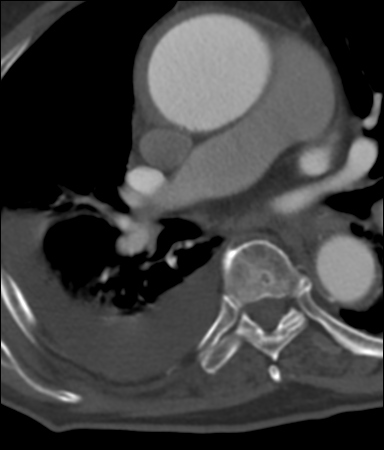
Transverse CT angiography image through the chest.
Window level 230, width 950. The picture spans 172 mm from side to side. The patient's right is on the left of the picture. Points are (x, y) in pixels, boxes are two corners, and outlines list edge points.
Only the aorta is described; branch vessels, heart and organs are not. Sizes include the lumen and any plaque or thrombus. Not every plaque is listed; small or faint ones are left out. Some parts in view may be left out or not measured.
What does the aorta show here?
Ascending aorta outline (195, 8) (215, 9) (227, 17) (248, 24) (266, 44) (269, 72) (257, 98) (239, 116) (215, 128) (185, 131) (169, 126) (143, 110) (135, 93) (134, 70) (137, 55) (147, 36) (168, 18): aneurysmal, measuring 62 by 53 mm. Non-calcified plaque or thrombus: (141, 80), along the right wall, near 70 HU.
Descending thoracic aorta outline (335, 237) (348, 237) (359, 242) (369, 252) (377, 267) (378, 286) (374, 294) (359, 305) (344, 305) (336, 300) (328, 300) (312, 278) (311, 259) (315, 251): not aneurysmal, dissected or narrowed, about 28 mm wide, cut at a slant. Lumen: (345, 268), near 340 HU. Non-calcified plaque or thrombus: outline (314, 255) (317, 255) (315, 267) (318, 276) (326, 288) (324, 292) (318, 288) (311, 275) (311, 259), on the right side; outline (375, 282) (378, 282) (378, 286) (368, 300) (359, 305) (349, 305) (351, 300) (360, 297) (371, 283), along the left posterior wall.